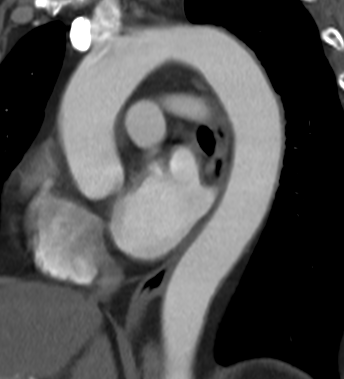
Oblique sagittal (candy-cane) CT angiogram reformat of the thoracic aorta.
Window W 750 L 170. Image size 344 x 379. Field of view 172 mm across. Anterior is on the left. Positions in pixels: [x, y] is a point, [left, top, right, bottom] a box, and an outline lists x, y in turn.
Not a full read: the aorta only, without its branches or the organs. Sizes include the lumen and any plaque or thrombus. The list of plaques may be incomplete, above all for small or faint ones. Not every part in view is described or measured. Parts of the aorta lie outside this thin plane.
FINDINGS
Aorta from the ascending part to the descending thoracic part outline [118, 26, 118, 37, 175, 27, 220, 32, 254, 62, 277, 109, 278, 157, 264, 211, 208, 297, 187, 357, 187, 378, 167, 378, 167, 291, 223, 201, 237, 135, 204, 72, 175, 57, 140, 77, 108, 134, 64, 134, 65, 95, 95, 48, 97, 27]: not aneurysmal, dissected or narrowed, up to about 28 mm wide on this picture.
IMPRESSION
No aneurysm, dissection or stenosis here.